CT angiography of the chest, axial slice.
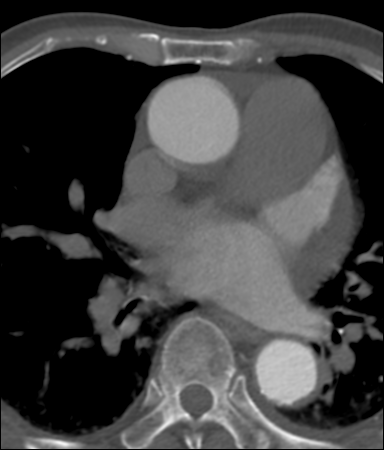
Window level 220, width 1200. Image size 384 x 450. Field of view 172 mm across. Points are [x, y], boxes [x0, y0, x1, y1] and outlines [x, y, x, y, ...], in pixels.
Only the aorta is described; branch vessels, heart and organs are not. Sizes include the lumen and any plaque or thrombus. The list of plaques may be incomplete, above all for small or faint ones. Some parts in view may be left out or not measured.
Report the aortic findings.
Ascending aorta outline [195, 77, 209, 78, 218, 83, 236, 108, 237, 134, 233, 146, 213, 161, 189, 162, 165, 153, 152, 139, 149, 130, 149, 106, 155, 94, 168, 83]: wider than usual, diameter about 40 mm.
Descending aorta outline [275, 339, 296, 341, 314, 350, 323, 368, 324, 382, 320, 392, 313, 399, 298, 405, 279, 404, 260, 391, 255, 363, 258, 354]: wider than usual, measuring 32 by 29 mm. Non-calcified wall material: [312, 395], on the left posterior side; [320, 377], on the left side.